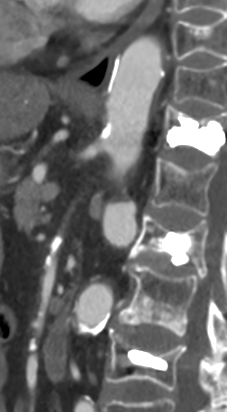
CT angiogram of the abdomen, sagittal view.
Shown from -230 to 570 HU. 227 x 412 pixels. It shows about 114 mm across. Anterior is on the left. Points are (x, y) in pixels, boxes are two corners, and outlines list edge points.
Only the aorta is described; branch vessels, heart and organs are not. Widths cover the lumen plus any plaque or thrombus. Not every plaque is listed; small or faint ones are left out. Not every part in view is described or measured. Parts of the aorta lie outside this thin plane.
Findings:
Aorta from the diaphragm to the abdominal part outline (141, 39) (164, 48) (163, 61) (169, 69) (153, 114) (134, 142) (137, 154) (127, 166) (135, 170) (129, 180) (121, 180) (112, 154) (101, 146) (108, 119) (102, 92) (109, 86) (116, 58): not aneurysmal, dissected or narrowed, up to about 25 mm wide on this picture. Lumen: outline (141, 39) (148, 39) (159, 50) (159, 78) (150, 97) (145, 126) (139, 138) (133, 139) (137, 154) (123, 172) (117, 172) (112, 154) (101, 146) (113, 127) (113, 120) (108, 118) (108, 102) (124, 61) (123, 54), near 340 HU. Non-calcified plaque or thrombus: (127, 174); (154, 99); (163, 65). Calcified plaque: (106, 131); (115, 70); (162, 73).
Abdominal aorta (105, 203)-(134, 245): not aneurysmal, dissected or narrowed, only partly in this plane.
Abdominal aorta (73, 281)-(112, 336): not aneurysmal, dissected or narrowed, up to about 16 mm wide on this picture. Lumen: outline (94, 285) (104, 286) (109, 291) (112, 300) (104, 316) (94, 325) (90, 325) (79, 319) (78, 310) (81, 295), near 340 HU. Non-calcified plaque or thrombus: (102, 283), about 120 HU. Calcified plaque: (101, 326).
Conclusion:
No aneurysm, dissection or stenosis here. Atherosclerosis, with calcified plaque and non-calcified plaque or thrombus.